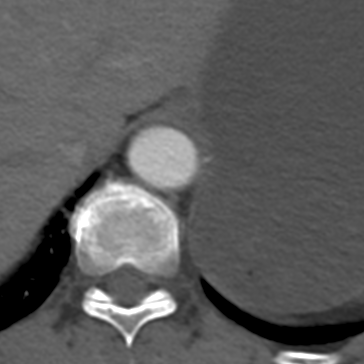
Axial CT angiography image of the aorta.
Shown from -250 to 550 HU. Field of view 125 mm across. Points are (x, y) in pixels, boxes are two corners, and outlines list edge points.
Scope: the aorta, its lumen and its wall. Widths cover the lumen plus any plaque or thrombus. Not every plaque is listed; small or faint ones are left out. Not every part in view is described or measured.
FINDINGS
Aorta (128, 128)-(196, 187): no aneurysm, dissection or stenosis, 24 x 21 mm. Contrast-filled lumen: near 310 HU.
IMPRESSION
No aneurysm, dissection or stenosis here.